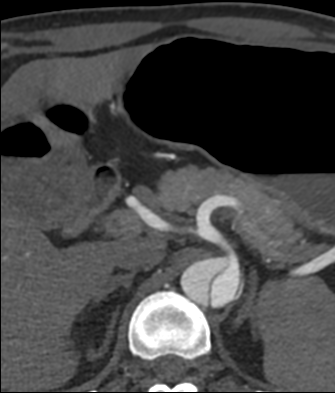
Transverse CT angiography image through the aorta.
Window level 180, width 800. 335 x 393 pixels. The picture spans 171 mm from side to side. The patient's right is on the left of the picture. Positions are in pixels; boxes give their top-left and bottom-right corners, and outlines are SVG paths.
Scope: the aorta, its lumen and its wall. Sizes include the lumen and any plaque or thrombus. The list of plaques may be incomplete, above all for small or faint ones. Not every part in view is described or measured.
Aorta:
Aorta x1=181 y1=258 x2=241 y2=307: dissection, measuring 31 by 25 mm. True lumen: (x=224, y=285), along the left wall. False lumen: outline M208 258H219L220 261L211 283L207 286L209 299L206 303L200 304L193 302L183 291L181 278L183 272L194 262Z, on the right side, about 330 HU.
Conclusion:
Dissection of the aorta.